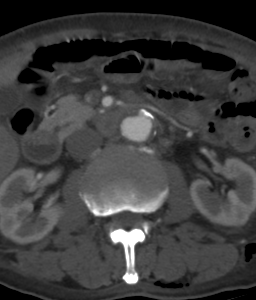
Transverse CT angiography image through the abdomen.
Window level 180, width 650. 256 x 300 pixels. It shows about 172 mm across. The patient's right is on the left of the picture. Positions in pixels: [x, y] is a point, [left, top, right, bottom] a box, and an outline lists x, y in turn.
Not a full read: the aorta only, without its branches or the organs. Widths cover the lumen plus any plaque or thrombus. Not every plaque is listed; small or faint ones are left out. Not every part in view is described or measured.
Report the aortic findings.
Abdominal aorta [121, 107, 155, 143]: non-enhancing thickening of the wall, measuring 24 by 23 mm. Lumen: [137, 128], taking 60% of the vessel's area, about 260 HU. Wall thickening: outline [135, 109, 139, 110, 139, 115, 124, 118, 128, 112], on the right anterior side; [153, 127], on the left posterior side. Wall calcification: [148, 114], on the left anterior side.